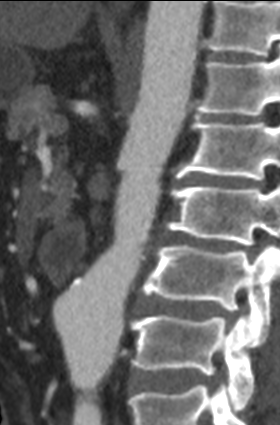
Sagittal CT angiogram reformat of the abdominal aorta.
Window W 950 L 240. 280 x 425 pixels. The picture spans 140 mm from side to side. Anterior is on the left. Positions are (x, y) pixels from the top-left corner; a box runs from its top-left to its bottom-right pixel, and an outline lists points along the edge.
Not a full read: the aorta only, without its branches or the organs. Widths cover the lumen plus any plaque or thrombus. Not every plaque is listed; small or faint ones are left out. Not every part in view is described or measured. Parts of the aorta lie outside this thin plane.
Aorta:
Aorta from the diaphragm to the abdominal part outline (151, 1) (205, 1) (186, 114) (161, 165) (158, 182) (162, 191) (146, 242) (151, 246) (141, 247) (114, 228) (114, 216) (124, 173) (118, 159) (130, 127) (129, 115) (139, 98): no aneurysm, dissection or stenosis, up to about 26 mm wide on this picture.
Abdominal aorta outline (115, 230) (144, 248) (147, 261) (136, 271) (123, 300) (123, 329) (116, 348) (119, 354) (108, 365) (109, 374) (104, 374) (94, 389) (80, 387) (70, 378) (62, 338) (54, 321) (54, 303) (69, 289) (73, 280) (84, 275) (110, 249) (116, 238): aneurysm, greatest width here about 34 mm. Wall calcification: (77, 281).
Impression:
Aneurysm of the abdominal aorta. Calcified plaque.